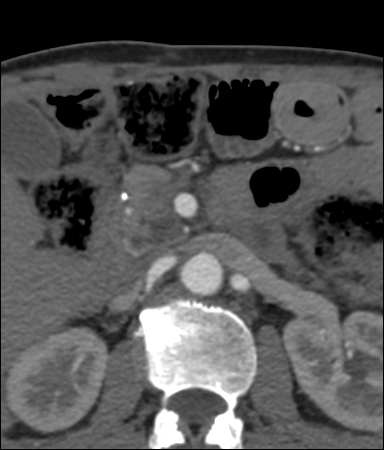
CT angiography of the abdomen, axial slice.
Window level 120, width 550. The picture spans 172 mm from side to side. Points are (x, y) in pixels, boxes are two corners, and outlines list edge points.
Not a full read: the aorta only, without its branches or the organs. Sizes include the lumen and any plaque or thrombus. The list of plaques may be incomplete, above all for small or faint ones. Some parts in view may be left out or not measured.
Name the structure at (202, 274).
Patent lumen of the abdominal aorta.
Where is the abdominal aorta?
(183, 255)-(219, 291).
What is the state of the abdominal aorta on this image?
Normal.
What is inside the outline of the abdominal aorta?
Patent lumen: near 250 HU.
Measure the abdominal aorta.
Measuring 17 by 16 mm.